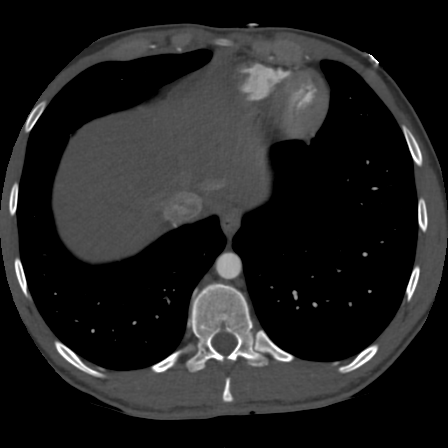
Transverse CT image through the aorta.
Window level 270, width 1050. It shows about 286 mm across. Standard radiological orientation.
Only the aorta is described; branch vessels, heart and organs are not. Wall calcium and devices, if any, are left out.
Impression:
This is an arterial-phase CT angiogram. Attenuation in the aorta is near 440 HU. Normal aorta.